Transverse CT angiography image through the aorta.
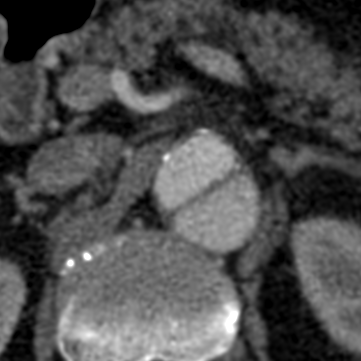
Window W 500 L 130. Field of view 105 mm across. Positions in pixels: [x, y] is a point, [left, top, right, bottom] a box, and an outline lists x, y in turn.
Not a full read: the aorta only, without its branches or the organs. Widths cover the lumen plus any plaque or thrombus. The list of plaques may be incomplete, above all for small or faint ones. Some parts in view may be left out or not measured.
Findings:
Aorta [157, 132, 255, 248]: dissection, with two lumens, 35 x 26 mm. True lumen: outline [187, 142, 209, 143, 229, 150, 233, 166, 184, 204, 168, 207, 157, 192, 157, 172, 171, 158, 173, 149], along the right anterior wall, near 200 HU. False lumen: outline [231, 183, 249, 183, 255, 192, 255, 222, 236, 246, 209, 248, 200, 241, 190, 241, 176, 229, 176, 217, 183, 210, 206, 203, 210, 194, 217, 196], on the left posterior side, about 170 HU. Wall calcification: [166, 157], on the right anterior side.
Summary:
Dissection of the aorta. Calcified plaque.